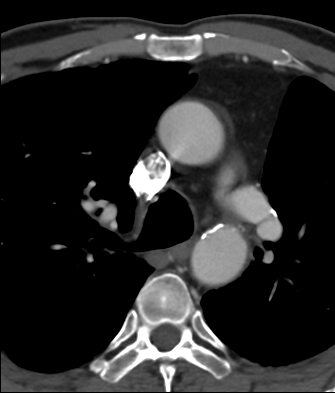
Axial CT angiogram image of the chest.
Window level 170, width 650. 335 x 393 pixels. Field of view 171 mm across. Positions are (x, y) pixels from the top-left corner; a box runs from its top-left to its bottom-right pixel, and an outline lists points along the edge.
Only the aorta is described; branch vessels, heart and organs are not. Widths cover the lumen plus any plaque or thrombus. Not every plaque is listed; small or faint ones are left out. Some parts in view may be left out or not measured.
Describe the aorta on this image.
Ascending aorta outline (185, 102) (194, 102) (205, 107) (218, 122) (220, 128) (219, 148) (211, 158) (197, 163) (174, 159) (161, 138) (162, 118) (173, 107): no aneurysm, dissection or stenosis, measuring 32 by 30 mm. Contrast-filled lumen: near 250 HU.
Descending aorta outline (218, 224) (226, 224) (244, 241) (243, 262) (239, 269) (225, 281) (204, 282) (195, 274) (193, 254) (202, 233): no aneurysm, dissection or stenosis, short axis about 26 mm (oblique cut). Calcified plaque: (203, 236), on the anterior side.